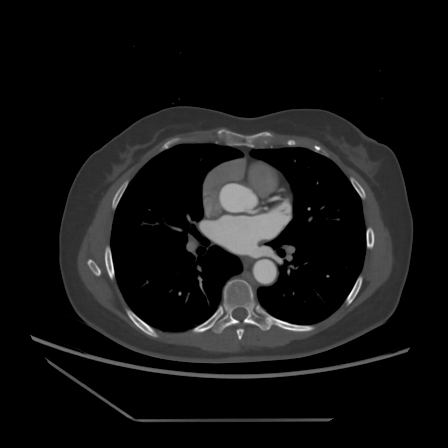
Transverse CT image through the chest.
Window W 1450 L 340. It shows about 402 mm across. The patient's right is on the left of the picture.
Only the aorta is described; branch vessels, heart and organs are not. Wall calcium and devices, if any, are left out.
Aortic parts shown: proximal ascending aorta and descending thoracic aorta.
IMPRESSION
Arterial phase. The aortic blood measures about 560 HU. No aneurysm or dissection.